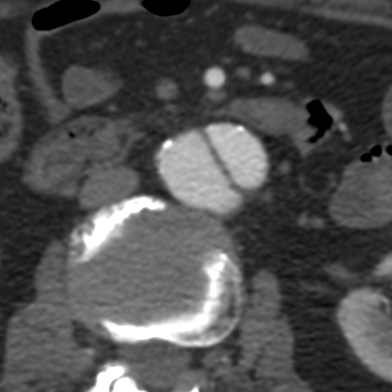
Axial CT angiogram image of the abdomen.
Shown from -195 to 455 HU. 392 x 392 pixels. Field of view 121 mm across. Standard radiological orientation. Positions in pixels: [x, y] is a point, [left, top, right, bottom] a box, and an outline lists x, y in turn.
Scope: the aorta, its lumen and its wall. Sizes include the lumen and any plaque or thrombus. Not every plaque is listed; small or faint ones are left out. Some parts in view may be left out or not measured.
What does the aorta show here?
Abdominal aorta: outline [210, 125, 240, 125, 265, 156, 263, 178, 256, 185, 245, 187, 225, 209, 186, 203, 170, 189, 157, 169, 157, 156, 171, 140, 199, 134]
- finding: dissection
- size: short axis about 25 mm (oblique cut)
- true lumen: [243, 157], along the left wall
- false lumen: outline [188, 134, 200, 137, 226, 185, 237, 196, 230, 207, 190, 205, 164, 179, 166, 172, 161, 165, 169, 155, 174, 155, 172, 150, 179, 138], on the right posterior side, about 260 HU
- calcified plaque: [240, 129], along the left anterior wall